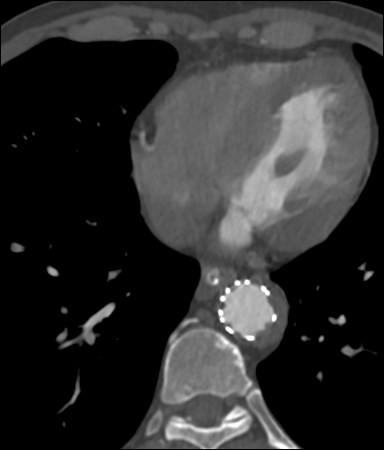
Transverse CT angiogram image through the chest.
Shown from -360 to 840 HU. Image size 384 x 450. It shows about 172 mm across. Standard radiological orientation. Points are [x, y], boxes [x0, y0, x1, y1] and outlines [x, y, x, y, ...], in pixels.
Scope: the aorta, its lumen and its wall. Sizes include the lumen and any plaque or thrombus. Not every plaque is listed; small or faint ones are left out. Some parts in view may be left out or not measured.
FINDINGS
Descending aorta [222, 281, 287, 347]: dissection, measuring 30 by 29 mm. True lumen: outline [242, 285, 255, 286, 267, 298, 273, 309, 269, 315, 270, 323, 256, 334, 226, 323, 225, 302, 234, 291, 232, 287], along the right wall, about 470 HU. False lumen: outline [264, 282, 275, 285, 282, 292, 287, 303, 287, 318, 281, 335, 274, 342, 255, 347, 249, 345, 248, 341, 252, 341, 267, 324, 272, 324, 276, 320, 275, 310, 268, 298, 270, 291], along the left wall, near 40 HU. Bright stent struts ring the lumen.
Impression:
Dissection of the descending aorta.